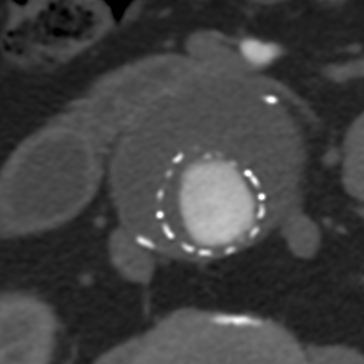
CT angiogram of the abdomen, axial slice.
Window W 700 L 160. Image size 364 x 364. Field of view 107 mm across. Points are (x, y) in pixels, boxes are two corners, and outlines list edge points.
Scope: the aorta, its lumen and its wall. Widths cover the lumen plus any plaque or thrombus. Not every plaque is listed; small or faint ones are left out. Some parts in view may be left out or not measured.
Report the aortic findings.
Abdominal aorta outline (194, 74) (250, 76) (283, 104) (301, 149) (299, 200) (294, 211) (262, 241) (234, 253) (210, 257) (178, 257) (142, 246) (125, 223) (116, 184) (116, 152) (134, 115) (161, 88): aneurysm, diameter about 56 mm. Lumen: outline (211, 152) (224, 157) (235, 168) (251, 197) (248, 232) (238, 240) (203, 241) (191, 229) (182, 209) (184, 173) (191, 163), on the posterior side. Non-calcified plaque or thrombus: (223, 113), nearly circumferential; outline (232, 240) (243, 248) (216, 255) (210, 255) (205, 248) (207, 244), on the posterior side. Wall calcification: (141, 240), on the right posterior side; (271, 99), on the left anterior side.